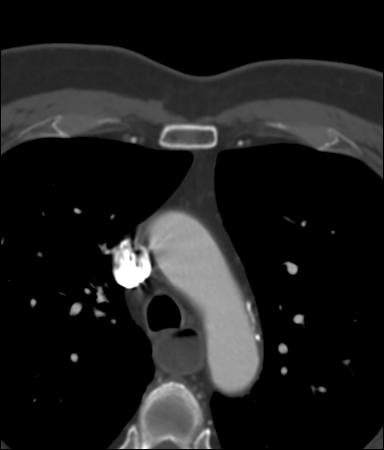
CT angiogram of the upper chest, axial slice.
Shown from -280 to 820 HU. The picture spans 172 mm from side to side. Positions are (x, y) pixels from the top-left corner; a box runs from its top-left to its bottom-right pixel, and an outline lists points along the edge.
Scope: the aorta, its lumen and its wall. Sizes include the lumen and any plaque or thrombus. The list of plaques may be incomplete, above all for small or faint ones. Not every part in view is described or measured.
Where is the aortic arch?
Outline (168, 213) (188, 216) (207, 232) (224, 261) (240, 300) (251, 309) (260, 339) (255, 344) (257, 365) (254, 374) (242, 387) (224, 389) (215, 382) (209, 362) (206, 316) (203, 310) (167, 277) (159, 266) (158, 256) (150, 248) (150, 231) (153, 225) (161, 216).
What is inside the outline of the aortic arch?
Patent lumen: near 410 HU. Calcified plaque: (257, 337).
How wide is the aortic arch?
Seen along its length, about 26 mm in width.
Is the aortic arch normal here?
No aneurysm, dissection or stenosis.